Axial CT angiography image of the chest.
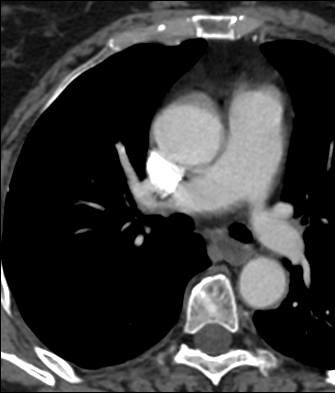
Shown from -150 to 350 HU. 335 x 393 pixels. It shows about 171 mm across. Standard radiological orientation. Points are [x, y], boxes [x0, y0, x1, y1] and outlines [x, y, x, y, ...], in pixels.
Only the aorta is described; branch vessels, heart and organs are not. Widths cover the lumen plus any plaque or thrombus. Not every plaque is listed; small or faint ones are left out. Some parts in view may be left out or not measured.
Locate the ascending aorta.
[152, 96, 224, 167].
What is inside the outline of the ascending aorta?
Lumen: about 210 HU. Non-calcified wall material: outline [189, 96, 206, 97, 213, 108, 208, 109, 186, 100, 175, 101, 177, 98], on the anterior side.
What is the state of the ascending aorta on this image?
Borderline calibre; not dissected or narrowed.
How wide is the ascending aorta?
36 x 34 mm.
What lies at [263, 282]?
Lumen of the descending thoracic aorta.
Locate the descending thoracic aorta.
[240, 257, 285, 307].
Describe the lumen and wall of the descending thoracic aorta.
Lumen: near 200 HU.
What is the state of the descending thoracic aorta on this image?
No aneurysm, dissection or stenosis.
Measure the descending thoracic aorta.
Measuring 26 by 24 mm.